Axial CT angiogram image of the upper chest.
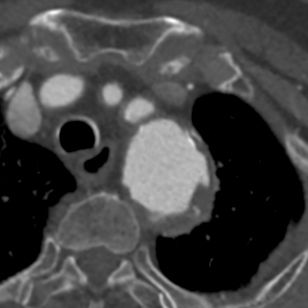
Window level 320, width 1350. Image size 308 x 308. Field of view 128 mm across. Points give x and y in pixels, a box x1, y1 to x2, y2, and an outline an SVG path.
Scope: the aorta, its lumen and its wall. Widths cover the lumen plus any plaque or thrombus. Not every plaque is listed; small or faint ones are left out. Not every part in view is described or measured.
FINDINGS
Aortic arch x1=123 y1=99 x2=212 y2=230: wider than usual, about 35 mm wide, cut at a slant. Patent lumen: (x=159, y=178). Non-calcified plaque or thrombus: (x=176, y=223), along the posterior wall; (x=204, y=197), on the left posterior side. Wall calcification: (x=190, y=141), along the left anterior wall.
Impression:
Mild dilatation of the aortic arch. Calcified plaque and non-calcified plaque or thrombus.